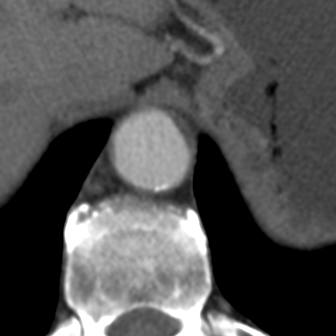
Axial CT angiography image of the aorta.
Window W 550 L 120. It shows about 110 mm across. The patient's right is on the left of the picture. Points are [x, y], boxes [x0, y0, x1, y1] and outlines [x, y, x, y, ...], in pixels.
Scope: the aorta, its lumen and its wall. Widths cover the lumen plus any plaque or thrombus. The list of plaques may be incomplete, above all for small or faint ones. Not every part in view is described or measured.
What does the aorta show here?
[{"segment": "aorta", "location": "outline [146, 111, 163, 111, 178, 117, 188, 127, 194, 141, 194, 158, 188, 172, 165, 189, 140, 187, 115, 164, 117, 132, 126, 121]", "finding": "single lumen, without aneurysm or stenosis", "size": "measuring 27 by 26 mm", "patent lumen": "about 210 HU", "non-calcified wall material": "[186, 135], along the left anterior wall, near 30 HU"}]